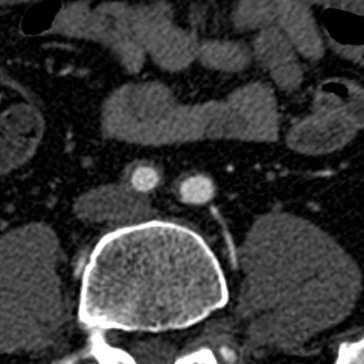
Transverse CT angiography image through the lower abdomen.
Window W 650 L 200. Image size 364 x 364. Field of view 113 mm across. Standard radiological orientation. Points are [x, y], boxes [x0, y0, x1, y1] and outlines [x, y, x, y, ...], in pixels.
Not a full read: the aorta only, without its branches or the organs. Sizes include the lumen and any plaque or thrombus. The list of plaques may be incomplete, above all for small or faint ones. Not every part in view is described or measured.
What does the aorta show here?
Right iliac artery: outline [139, 168, 148, 168, 153, 173, 149, 188, 137, 188, 132, 183, 132, 175]
- finding: not aneurysmal, dissected or narrowed
- size: diameter about 7 mm
Left iliac artery: [188, 186]
- finding: no dissection or stenosis seen